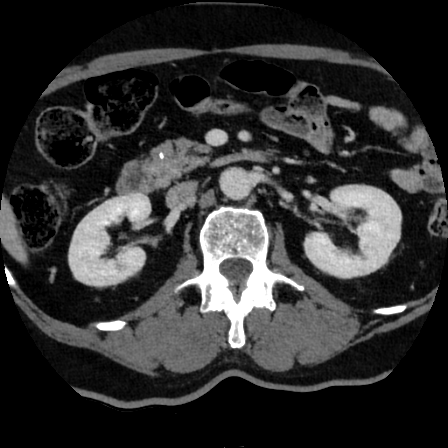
Transverse CT image through the abdomen.
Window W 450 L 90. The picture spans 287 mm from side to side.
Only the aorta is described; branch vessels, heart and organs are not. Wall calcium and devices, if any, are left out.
In view: abdominal aorta.
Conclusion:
Contrast-enhanced, venous phase. The aortic blood measures about 180 HU. No significant aortic disease.